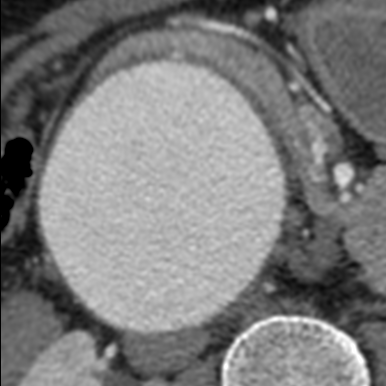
Axial CT angiography image of the abdomen.
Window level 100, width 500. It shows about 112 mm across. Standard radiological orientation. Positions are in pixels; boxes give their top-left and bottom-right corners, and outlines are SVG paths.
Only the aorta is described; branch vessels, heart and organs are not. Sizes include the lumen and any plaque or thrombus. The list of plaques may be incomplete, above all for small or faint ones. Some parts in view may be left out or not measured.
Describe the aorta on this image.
Abdominal aorta x1=37 y1=57 x2=284 y2=332: aneurysm, diameter about 76 mm. Lumen: near 200 HU.